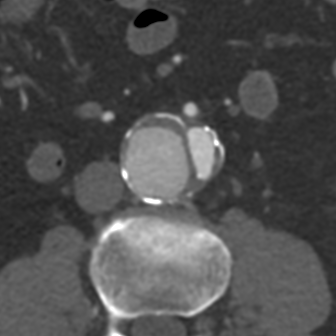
Axial CT angiography image of the abdomen.
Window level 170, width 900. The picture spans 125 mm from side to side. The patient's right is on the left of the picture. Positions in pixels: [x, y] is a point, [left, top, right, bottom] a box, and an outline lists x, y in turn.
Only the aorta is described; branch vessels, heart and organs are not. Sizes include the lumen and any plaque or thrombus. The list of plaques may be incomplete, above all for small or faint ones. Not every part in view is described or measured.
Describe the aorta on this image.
Abdominal aorta [121, 114, 222, 205]: dissection, with two lumens, about 36 mm across. True lumen: outline [192, 126, 200, 126, 201, 131, 210, 136, 215, 163, 206, 179, 196, 172, 187, 146, 186, 128], on the left side, near 370 HU. False lumen: outline [152, 126, 168, 128, 181, 138, 177, 146, 181, 167, 187, 176, 185, 186, 172, 202, 161, 196, 134, 192, 130, 172, 123, 163, 130, 137, 137, 130], on the right side, about 260 HU. Non-calcified wall material: outline [150, 118, 170, 119, 182, 133, 179, 135, 160, 125, 143, 127, 142, 124], on the anterior side; [189, 122], on the left anterior side; outline [188, 158, 192, 159, 194, 179, 206, 181, 196, 193, 185, 189, 189, 176], on the left posterior side. Wall calcification: [124, 174], on the right side; [149, 200], on the posterior side; [216, 142], along the left wall.